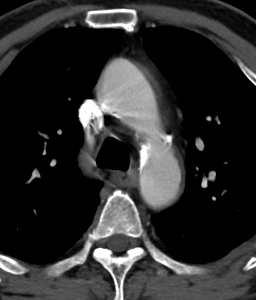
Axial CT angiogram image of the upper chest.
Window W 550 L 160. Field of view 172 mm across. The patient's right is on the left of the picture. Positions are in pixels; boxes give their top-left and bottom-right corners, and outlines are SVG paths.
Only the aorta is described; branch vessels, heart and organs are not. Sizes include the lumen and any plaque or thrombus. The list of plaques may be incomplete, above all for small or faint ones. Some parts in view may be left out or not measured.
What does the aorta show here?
Aortic arch outline M118 59L128 61L142 74L154 97L159 124L163 131L171 136V153L179 170V181L175 194L159 205L149 203L141 191L140 142L134 137L135 129L121 120H115L111 112L99 101V80L109 65Z: no aneurysm, dissection or stenosis, seen along its length, about 32 mm in width. Calcified plaque: (x=116, y=115); (x=143, y=153); (x=169, y=138).